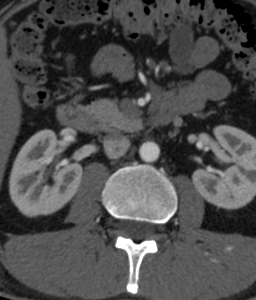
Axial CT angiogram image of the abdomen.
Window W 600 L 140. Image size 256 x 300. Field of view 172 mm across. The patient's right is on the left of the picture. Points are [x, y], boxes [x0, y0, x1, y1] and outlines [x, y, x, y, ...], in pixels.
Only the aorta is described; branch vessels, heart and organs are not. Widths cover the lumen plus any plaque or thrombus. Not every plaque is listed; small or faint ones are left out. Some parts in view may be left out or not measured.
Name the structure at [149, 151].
Patent lumen of the abdominal aorta.
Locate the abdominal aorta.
[141, 143, 158, 160].
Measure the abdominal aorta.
13 x 12 mm.
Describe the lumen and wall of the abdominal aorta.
Patent lumen: near 270 HU.
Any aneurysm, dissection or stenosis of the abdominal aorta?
Normal.